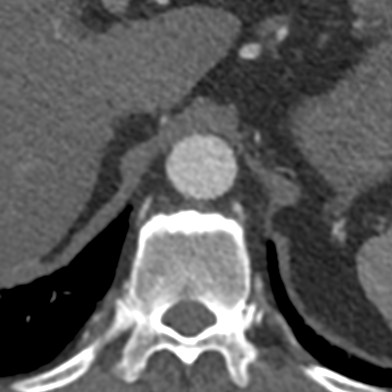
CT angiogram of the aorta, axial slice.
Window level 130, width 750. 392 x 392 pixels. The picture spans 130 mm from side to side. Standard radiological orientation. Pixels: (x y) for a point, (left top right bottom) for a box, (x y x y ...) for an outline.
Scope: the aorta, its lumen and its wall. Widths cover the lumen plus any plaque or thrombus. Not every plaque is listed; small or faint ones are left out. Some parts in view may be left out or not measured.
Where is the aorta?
(169 137 235 197).
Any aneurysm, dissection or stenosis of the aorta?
Normal.
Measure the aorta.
Measuring 22 by 20 mm.
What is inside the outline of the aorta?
Lumen: near 270 HU.